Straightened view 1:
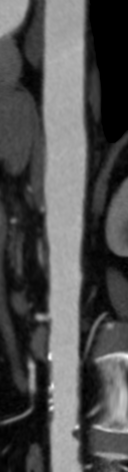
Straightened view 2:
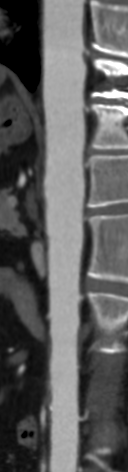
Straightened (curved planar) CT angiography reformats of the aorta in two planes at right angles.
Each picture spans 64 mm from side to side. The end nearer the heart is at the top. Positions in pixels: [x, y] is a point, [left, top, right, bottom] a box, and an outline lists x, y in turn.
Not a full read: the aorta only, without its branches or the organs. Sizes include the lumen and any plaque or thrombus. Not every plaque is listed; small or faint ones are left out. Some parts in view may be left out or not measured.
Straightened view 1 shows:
Aorta from the descending thoracic part to the abdominal part [43, 0, 85, 471]: no aneurysm, dissection or stenosis, up to about 20 mm wide on this picture. Non-calcified plaque or thrombus: [75, 434], near 50 HU. Calcified plaque: [50, 357].
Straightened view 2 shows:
Aorta from the descending thoracic part to the abdominal part [44, 0, 85, 471]: single lumen, without aneurysm or stenosis, greatest width here about 20 mm.
Conclusion:
No aneurysm, dissection or stenosis here. Atherosclerosis, with calcified and non-calcified wall material.